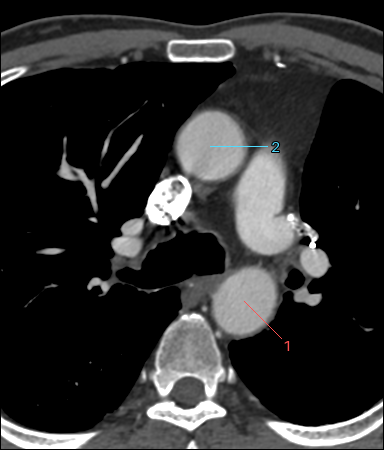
Axial CT angiography image of the chest.
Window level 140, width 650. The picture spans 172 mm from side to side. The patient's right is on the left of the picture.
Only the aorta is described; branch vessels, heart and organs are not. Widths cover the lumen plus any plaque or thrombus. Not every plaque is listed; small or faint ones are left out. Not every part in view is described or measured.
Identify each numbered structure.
1. Patent lumen of the descending thoracic aorta.
2. Patent lumen of the ascending aorta.
No aneurysm, dissection or stenosis here.